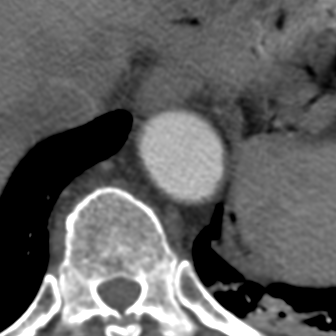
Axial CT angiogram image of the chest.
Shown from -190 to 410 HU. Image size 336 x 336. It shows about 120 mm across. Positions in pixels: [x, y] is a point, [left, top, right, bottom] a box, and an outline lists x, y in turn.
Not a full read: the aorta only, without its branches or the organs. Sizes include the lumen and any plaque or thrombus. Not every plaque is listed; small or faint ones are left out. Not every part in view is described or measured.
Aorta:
Descending aorta [140, 111, 227, 203]: not aneurysmal, dissected or narrowed, about 28 mm wide, cut at a slant.
Impression:
No aneurysm, dissection or stenosis here.